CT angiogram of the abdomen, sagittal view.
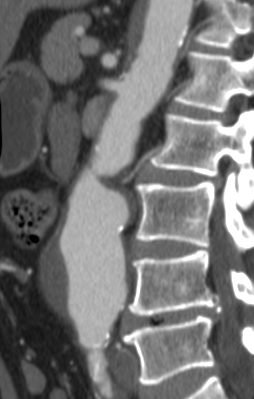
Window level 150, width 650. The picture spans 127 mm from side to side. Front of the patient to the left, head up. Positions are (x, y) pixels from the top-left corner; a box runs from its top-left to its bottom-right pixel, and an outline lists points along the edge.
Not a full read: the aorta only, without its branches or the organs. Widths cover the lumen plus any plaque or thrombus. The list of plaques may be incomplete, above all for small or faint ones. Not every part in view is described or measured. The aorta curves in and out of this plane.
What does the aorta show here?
Aorta from the descending thoracic part to the abdominal part outline (150, 0) (192, 0) (176, 58) (179, 65) (163, 98) (140, 120) (144, 123) (139, 124) (129, 163) (113, 175) (98, 175) (99, 181) (83, 179) (96, 154) (93, 146) (118, 97) (117, 78) (132, 68) (132, 50) (138, 49) (133, 44) (144, 38): single lumen, without aneurysm or stenosis, only partly in this plane. Non-calcified wall material: (175, 63), about 70 HU. Wall calcification: (180, 42).
Abdominal aorta outline (80, 178) (106, 178) (111, 188) (128, 192) (136, 202) (123, 230) (129, 252) (124, 257) (131, 260) (127, 282) (131, 292) (113, 320) (109, 343) (101, 349) (81, 345) (77, 326) (54, 311) (57, 308) (45, 301) (38, 283) (39, 258) (50, 245): aneurysmal, greatest width here about 43 mm. Contrast-filled lumen: (94, 260). Non-calcified wall material: outline (64, 214) (66, 219) (58, 242) (68, 272) (66, 304) (73, 325) (69, 325) (57, 308) (45, 301) (38, 283) (42, 271) (39, 259) (50, 245) (49, 240); (128, 271); outline (120, 190) (128, 192) (133, 197) (132, 201) (135, 203) (133, 213) (129, 213) (125, 198) (119, 193). Wall calcification: (107, 335); (120, 228).